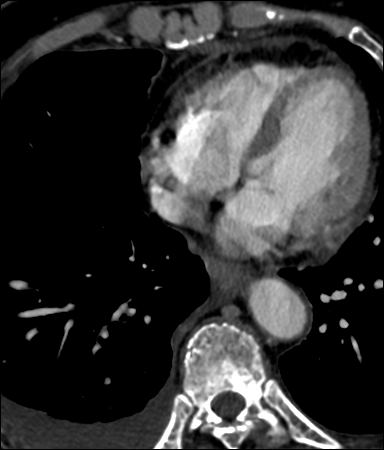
CT angiogram of the chest, axial slice.
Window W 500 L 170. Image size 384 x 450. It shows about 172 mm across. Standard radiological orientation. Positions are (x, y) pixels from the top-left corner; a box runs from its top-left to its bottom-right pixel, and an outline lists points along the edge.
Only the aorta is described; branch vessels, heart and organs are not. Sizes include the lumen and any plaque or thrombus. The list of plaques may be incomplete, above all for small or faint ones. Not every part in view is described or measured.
Findings:
Descending aorta (251, 276)-(312, 341): single lumen, without aneurysm or stenosis, short axis about 26 mm (oblique cut). Contrast-filled lumen: (275, 308). Non-calcified wall material: (262, 331), on the right posterior side; (302, 296), along the left wall.
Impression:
No aneurysm, dissection or stenosis here. Atherosclerosis, with non-calcified plaque or thrombus.